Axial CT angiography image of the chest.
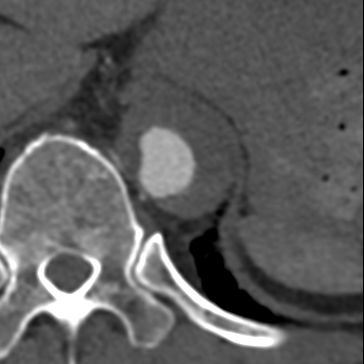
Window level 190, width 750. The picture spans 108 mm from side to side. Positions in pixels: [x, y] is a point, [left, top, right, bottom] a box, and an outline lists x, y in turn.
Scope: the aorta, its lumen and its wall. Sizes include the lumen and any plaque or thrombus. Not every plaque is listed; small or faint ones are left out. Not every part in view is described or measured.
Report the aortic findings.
Descending thoracic aorta [119, 92, 226, 213]: non-enhancing thickening of the wall that narrows the lumen, short axis about 28 mm (oblique cut). Patent lumen: outline [154, 127, 178, 135, 190, 149, 194, 163, 187, 185, 162, 197, 148, 192, 140, 175, 141, 138], on the right posterior side, taking 30% of the vessel's area. Wall thickening: [207, 152], nearly circumferential.